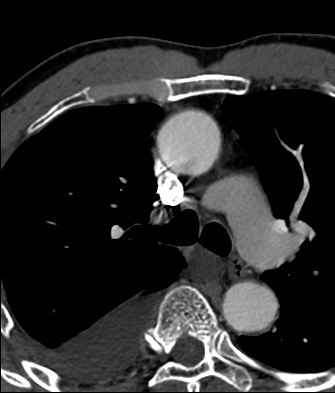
Axial CT angiogram image of the chest.
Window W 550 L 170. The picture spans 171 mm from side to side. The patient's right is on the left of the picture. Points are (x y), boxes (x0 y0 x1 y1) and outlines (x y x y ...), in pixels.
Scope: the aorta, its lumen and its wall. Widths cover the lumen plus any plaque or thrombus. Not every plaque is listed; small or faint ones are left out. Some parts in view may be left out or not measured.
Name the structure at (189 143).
Patent lumen of the ascending aorta.
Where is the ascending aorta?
Outline (186 111 206 115 214 122 218 131 219 144 215 158 204 171 199 173 176 173 160 160 160 131 172 118).
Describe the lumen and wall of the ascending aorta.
Patent lumen: about 260 HU.
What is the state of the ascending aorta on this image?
Single lumen, without aneurysm or stenosis.
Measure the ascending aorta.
Measuring 33 by 31 mm.
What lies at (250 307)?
Patent lumen of the descending aorta.
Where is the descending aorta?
Outline (244 283 265 288 273 295 275 302 273 317 261 328 237 329 225 317 224 303 228 291 237 284).
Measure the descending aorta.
Measuring 27 by 24 mm.
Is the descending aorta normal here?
Single lumen, without aneurysm or stenosis.
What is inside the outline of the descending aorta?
Patent lumen: near 240 HU.